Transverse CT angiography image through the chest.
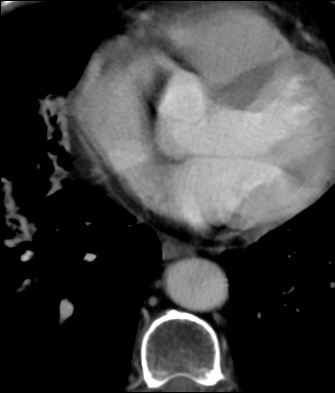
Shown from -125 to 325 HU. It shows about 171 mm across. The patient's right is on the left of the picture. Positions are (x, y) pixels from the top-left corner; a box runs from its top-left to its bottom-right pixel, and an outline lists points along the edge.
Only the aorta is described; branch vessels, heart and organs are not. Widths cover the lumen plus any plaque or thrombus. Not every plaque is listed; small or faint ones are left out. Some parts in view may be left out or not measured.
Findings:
Descending aorta (164, 258)-(228, 311): no aneurysm, dissection or stenosis, short axis about 26 mm (oblique cut). Patent lumen: outline (190, 261) (197, 261) (199, 267) (206, 264) (208, 270) (218, 271) (224, 279) (223, 282) (226, 285) (224, 293) (218, 303) (210, 307) (194, 308) (182, 304) (172, 294) (168, 283) (169, 273) (182, 262), about 140 HU.
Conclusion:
No aneurysm, dissection or stenosis here.